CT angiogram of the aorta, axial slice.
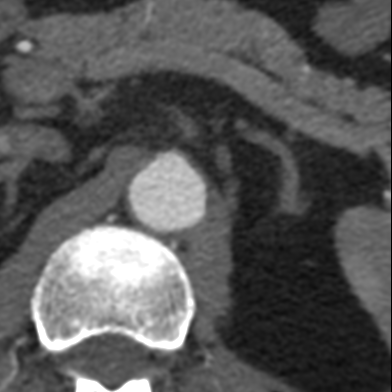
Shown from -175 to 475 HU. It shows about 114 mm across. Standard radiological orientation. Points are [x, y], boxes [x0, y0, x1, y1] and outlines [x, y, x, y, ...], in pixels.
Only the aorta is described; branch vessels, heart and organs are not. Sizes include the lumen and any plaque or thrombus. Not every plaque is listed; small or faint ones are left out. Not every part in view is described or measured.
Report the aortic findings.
[{"segment": "aorta", "location": "outline [160, 154, 181, 156, 202, 179, 204, 212, 193, 226, 155, 231, 132, 210, 132, 179]", "finding": "single lumen, without aneurysm or stenosis", "size": "diameter about 22 mm"}]